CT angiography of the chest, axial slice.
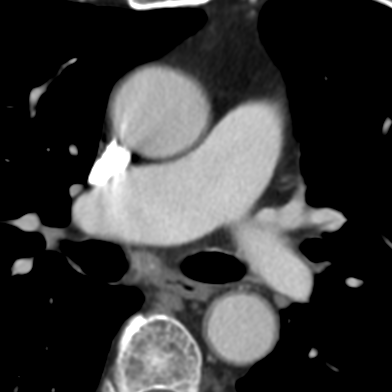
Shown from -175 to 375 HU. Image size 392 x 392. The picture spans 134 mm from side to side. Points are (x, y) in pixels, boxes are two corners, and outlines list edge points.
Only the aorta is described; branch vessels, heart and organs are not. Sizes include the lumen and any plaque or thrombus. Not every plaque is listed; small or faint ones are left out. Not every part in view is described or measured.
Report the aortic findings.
Ascending aorta: (108, 70)-(215, 153)
- finding: single lumen, without aneurysm or stenosis
- size: short axis about 28 mm (oblique cut)
- non-calcified plaque or thrombus: outline (119, 83) (123, 84) (115, 101) (119, 136) (114, 137) (108, 129) (108, 101), along the right wall; outline (185, 74) (199, 80) (215, 100) (215, 119) (208, 126) (204, 125) (206, 113) (201, 106) (200, 94) (184, 79), on the left side
Descending aorta: (206, 290)-(280, 367)
- finding: single lumen, without aneurysm or stenosis
- size: measuring 27 by 26 mm
- lumen: outline (236, 295) (255, 299) (272, 318) (268, 347) (250, 359) (228, 359) (208, 335) (216, 305) (226, 297)
- non-calcified plaque or thrombus: outline (256, 356) (260, 361) (252, 367) (229, 365) (231, 359) (250, 360), on the posterior side; outline (244, 290) (255, 291) (274, 304) (280, 316) (280, 341) (274, 349) (269, 348) (273, 337) (271, 314) (265, 311) (261, 302) (245, 296), along the left anterior wall